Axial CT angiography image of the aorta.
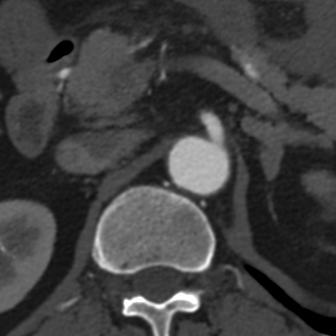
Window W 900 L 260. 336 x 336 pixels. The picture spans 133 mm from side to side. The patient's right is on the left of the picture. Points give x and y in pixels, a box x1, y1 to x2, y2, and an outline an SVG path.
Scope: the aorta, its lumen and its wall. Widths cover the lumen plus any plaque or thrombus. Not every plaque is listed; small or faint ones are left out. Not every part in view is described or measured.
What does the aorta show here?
[{"segment": "aorta", "location": "x1=168 y1=135 x2=228 y2=194", "finding": "no aneurysm, dissection or stenosis", "size": "25 x 24 mm"}]